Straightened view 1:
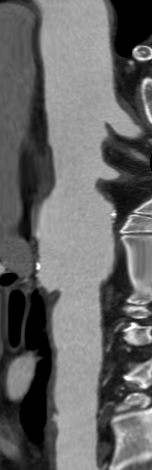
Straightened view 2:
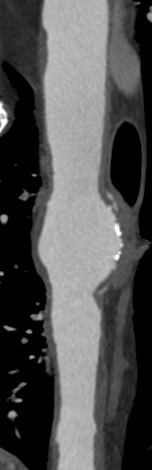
CT angiography: the aorta straightened along its center line, two perpendicular views.
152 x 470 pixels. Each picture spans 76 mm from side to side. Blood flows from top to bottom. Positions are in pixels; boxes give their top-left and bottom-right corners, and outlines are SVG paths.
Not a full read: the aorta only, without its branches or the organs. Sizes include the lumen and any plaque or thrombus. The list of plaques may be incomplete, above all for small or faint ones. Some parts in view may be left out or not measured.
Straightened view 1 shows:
Aorta from the ascending part to the arch x1=40 y1=0 x2=127 y2=184: no aneurysm, dissection or stenosis, up to about 34 mm wide on this picture.
Aorta from the arch to the descending thoracic part x1=32 y1=181 x2=118 y2=321: aneurysmal dilatation, up to about 40 mm wide on this picture, about 7 cm long. Non-calcified plaque or thrombus: (x=100, y=190). Calcified plaque: (x=38, y=267); (x=113, y=214).
Descending thoracic aorta x1=54 y1=306 x2=100 y2=469: no aneurysm, dissection or stenosis, greatest width here about 22 mm.
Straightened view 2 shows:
Aorta from the ascending part to the arch x1=43 y1=0 x2=106 y2=187: single lumen, without aneurysm or stenosis, greatest width here about 29 mm.
Aorta from the arch to the descending thoracic part x1=39 y1=175 x2=123 y2=319: aneurysmal, up to about 41 mm wide on this picture, about 7 cm long. Calcified plaque: (x=116, y=257); (x=118, y=232); (x=120, y=244).
Descending thoracic aorta x1=46 y1=305 x2=99 y2=469: single lumen, without aneurysm or stenosis, up to about 24 mm wide on this picture. Non-calcified plaque or thrombus: (x=53, y=345); (x=59, y=402).
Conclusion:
Aneurysm of the aortic arch and descending thoracic aorta. Calcified plaque and non-calcified plaque or thrombus.